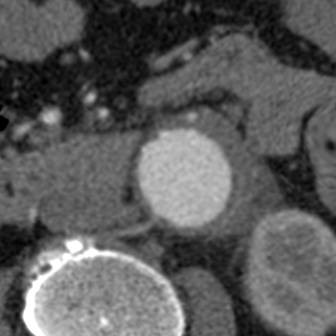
CT angiogram of the abdomen, axial slice.
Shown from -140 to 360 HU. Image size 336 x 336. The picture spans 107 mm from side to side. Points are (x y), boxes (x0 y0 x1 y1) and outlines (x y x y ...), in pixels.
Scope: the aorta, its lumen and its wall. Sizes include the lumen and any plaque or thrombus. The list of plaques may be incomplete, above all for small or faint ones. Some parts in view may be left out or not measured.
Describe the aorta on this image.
[{"segment": "abdominal aorta", "location": "(139 115 262 234)", "finding": "aneurysmal", "size": "measuring 42 by 35 mm", "patent lumen": "outline (164 130 195 130 203 134 216 143 229 164 231 187 224 205 211 220 198 226 177 226 158 215 141 190 139 162 149 154 145 145 157 140), on the right side", "non-calcified wall material": "outline (177 115 188 119 205 115 219 121 256 155 262 170 262 200 256 213 241 228 224 234 197 232 197 227 211 221 223 209 232 189 232 171 217 143 195 129 164 129 155 139 149 138 156 126), along the left wall, near 50 HU"}]